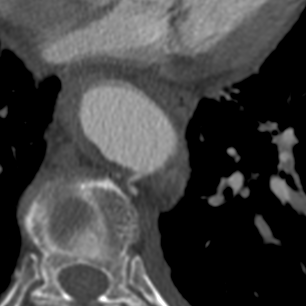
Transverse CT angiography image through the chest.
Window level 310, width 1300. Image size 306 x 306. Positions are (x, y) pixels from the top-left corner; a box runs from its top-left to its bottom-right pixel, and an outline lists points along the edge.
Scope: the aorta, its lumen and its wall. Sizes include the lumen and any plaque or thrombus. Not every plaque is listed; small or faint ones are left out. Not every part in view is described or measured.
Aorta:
Descending aorta outline (96, 73) (122, 75) (144, 98) (175, 121) (182, 135) (182, 154) (172, 180) (124, 180) (91, 154) (70, 131) (70, 94) (82, 80): non-enhancing thickening of the wall. Lumen: (127, 127), taking 65% of the vessel's area, near 450 HU. Wall thickening: outline (96, 73) (122, 75) (133, 84) (132, 88) (123, 85) (91, 88) (83, 94) (79, 114) (83, 131) (99, 149) (110, 160) (129, 167) (129, 180) (116, 175) (70, 131) (70, 94) (82, 80), on the right side; outline (170, 120) (175, 121) (182, 135) (179, 161) (160, 180) (139, 182) (141, 173) (161, 167) (174, 147) (176, 138), along the left posterior wall.
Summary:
Non-enhancing wall thickening of the descending aorta.